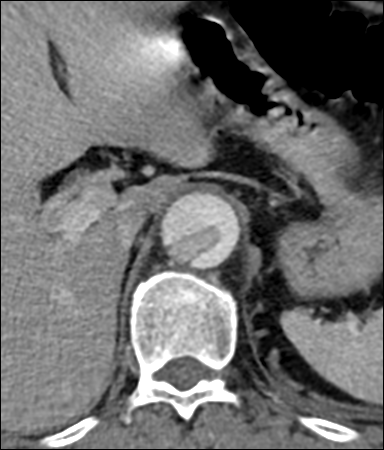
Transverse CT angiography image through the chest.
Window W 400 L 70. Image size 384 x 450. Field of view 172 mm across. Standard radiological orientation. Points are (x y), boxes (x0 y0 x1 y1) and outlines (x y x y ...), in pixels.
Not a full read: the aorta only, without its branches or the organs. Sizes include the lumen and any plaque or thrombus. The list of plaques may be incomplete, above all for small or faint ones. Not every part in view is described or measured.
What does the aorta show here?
Descending thoracic aorta: (162 194 237 267)
- finding: dissected, with a true and a false lumen
- size: about 34 mm across
- true lumen: (192 244), on the posterior side
- false lumen: (191 214), around most of the circumference, about 160 HU